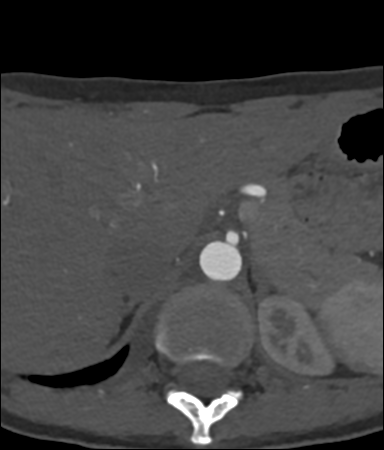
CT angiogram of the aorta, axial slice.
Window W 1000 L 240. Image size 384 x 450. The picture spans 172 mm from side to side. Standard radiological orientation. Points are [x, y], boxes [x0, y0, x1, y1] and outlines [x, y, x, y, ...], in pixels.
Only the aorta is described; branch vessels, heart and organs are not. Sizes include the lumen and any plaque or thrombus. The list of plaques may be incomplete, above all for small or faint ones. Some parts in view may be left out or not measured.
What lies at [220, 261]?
Patent lumen of the aorta.
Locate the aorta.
[201, 243, 239, 278].
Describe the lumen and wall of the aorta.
Patent lumen: near 460 HU.
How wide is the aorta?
18 x 16 mm.
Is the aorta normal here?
Single lumen, without aneurysm or stenosis.